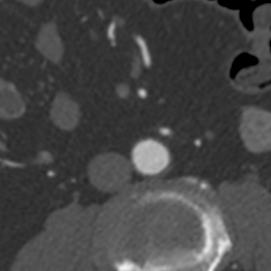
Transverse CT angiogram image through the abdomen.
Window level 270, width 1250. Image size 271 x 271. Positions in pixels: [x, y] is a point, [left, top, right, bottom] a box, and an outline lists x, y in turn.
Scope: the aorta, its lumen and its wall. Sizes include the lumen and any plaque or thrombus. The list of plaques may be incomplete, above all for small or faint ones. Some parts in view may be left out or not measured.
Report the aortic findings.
Abdominal aorta: [133, 143, 167, 172]
- finding: single lumen, without aneurysm or stenosis
- lumen: near 510 HU